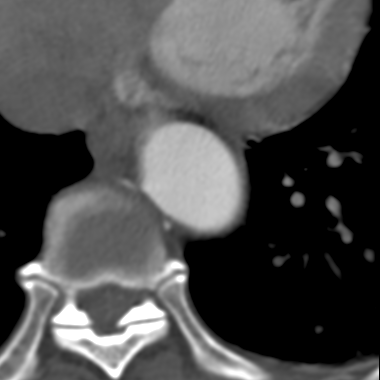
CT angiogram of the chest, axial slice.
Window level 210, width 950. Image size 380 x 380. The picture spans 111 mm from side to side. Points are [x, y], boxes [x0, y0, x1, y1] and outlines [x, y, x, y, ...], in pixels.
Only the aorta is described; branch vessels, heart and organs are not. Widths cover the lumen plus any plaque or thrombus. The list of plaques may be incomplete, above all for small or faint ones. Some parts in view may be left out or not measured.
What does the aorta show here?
Descending thoracic aorta: [146, 125, 243, 234]
- finding: no aneurysm, dissection or stenosis
- size: about 26 mm wide, cut at a slant